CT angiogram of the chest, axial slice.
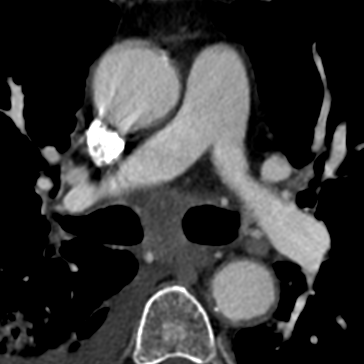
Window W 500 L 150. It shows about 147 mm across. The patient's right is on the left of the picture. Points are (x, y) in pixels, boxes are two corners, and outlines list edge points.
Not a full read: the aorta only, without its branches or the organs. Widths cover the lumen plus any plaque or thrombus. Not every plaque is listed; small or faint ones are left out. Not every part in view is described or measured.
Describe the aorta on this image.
Ascending aorta (94, 43)-(177, 134): slightly wide (borderline), with no dissection or stenosis, diameter about 36 mm. Contrast-filled lumen: about 230 HU.
Descending aorta (210, 256)-(280, 327): no aneurysm, dissection or stenosis, 29 x 29 mm. Contrast-filled lumen: (243, 290), near 220 HU. Non-calcified plaque or thrombus: (251, 322), on the posterior side.